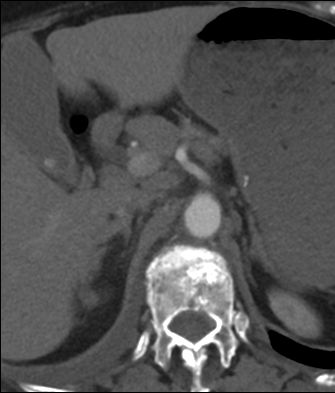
Axial CT angiography image of the aorta.
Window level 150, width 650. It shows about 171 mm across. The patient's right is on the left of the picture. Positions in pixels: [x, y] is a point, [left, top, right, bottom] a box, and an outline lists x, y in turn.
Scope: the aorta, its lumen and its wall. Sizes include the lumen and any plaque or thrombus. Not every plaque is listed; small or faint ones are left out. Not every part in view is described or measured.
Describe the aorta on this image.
Aorta: [186, 198, 219, 236]
- finding: not aneurysmal, dissected or narrowed
- size: 20 x 17 mm